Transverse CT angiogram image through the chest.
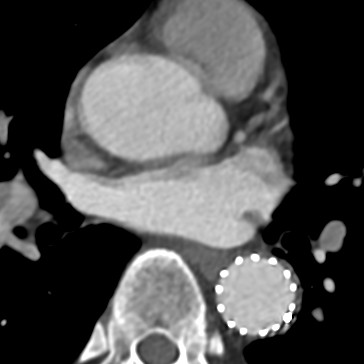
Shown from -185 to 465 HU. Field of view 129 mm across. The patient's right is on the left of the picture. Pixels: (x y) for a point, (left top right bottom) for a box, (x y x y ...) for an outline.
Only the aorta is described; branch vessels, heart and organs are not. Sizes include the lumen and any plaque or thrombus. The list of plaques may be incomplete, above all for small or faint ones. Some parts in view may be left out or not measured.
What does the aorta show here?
Ascending aorta (82 57 222 158): borderline calibre; not dissected or narrowed, short axis about 36 mm (oblique cut). Contrast-filled lumen: near 280 HU.
Descending aorta (221 259 290 330): single lumen, without aneurysm or stenosis, about 25 mm across. Contrast-filled lumen: near 300 HU. Bright stent struts ring the lumen.